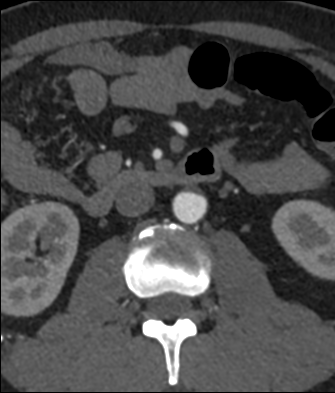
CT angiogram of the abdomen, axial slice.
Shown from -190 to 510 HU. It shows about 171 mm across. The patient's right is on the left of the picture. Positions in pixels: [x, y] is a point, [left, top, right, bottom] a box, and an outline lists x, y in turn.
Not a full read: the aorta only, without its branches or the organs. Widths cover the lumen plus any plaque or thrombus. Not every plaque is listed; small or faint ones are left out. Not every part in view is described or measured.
FINDINGS
Abdominal aorta [174, 186, 206, 222]: not aneurysmal, dissected or narrowed, 19 x 17 mm. Non-calcified plaque or thrombus: outline [187, 186, 198, 187, 205, 196, 183, 192, 182, 189], on the anterior side.
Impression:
No aneurysm, dissection or stenosis here. Atherosclerosis, with non-calcified plaque or thrombus.